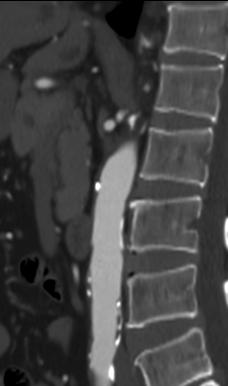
Sagittal CT angiography reformat of the abdominal aorta.
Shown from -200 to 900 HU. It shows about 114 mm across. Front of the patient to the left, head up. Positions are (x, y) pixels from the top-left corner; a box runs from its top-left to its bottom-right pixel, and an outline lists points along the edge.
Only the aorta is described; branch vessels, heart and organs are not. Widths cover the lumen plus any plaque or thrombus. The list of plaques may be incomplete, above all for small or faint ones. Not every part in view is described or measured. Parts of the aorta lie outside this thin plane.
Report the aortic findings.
[{"segment": "abdominal aorta", "location": "outline (132, 113) (143, 113) (139, 115) (134, 176) (123, 210) (121, 327) (115, 332) (116, 349) (93, 336) (92, 306) (84, 294) (93, 251) (89, 210) (97, 170) (117, 151) (112, 148) (115, 138) (123, 136) (120, 131) (127, 128) (125, 119)", "finding": "single lumen, without aneurysm or stenosis", "size": "greatest width here about 18 mm", "non-calcified wall material": "outline (137, 123) (140, 125) (140, 131) (137, 133) (140, 136) (138, 140) (126, 142) (121, 147) (113, 149) (112, 146) (116, 139) (124, 136) (123, 131) (127, 128) (133, 130)", "wall calcification": "(89, 293); (97, 186); (117, 342); (121, 223)"}]